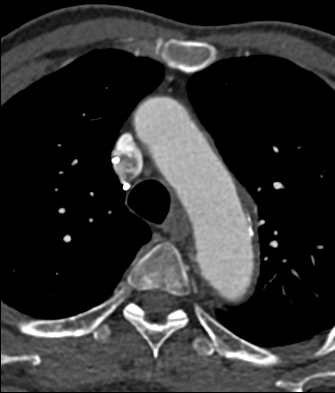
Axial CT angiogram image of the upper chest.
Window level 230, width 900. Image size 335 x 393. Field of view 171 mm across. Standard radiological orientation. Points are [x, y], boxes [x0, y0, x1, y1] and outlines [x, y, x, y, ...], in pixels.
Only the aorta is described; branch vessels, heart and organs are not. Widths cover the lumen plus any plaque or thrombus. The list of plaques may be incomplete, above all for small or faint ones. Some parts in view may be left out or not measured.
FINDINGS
Aortic arch outline [156, 97, 176, 101, 193, 117, 211, 151, 256, 206, 253, 227, 258, 247, 258, 276, 251, 291, 241, 299, 226, 298, 202, 274, 190, 216, 176, 189, 160, 171, 149, 154, 148, 145, 139, 138, 135, 129, 135, 113, 145, 101]: single lumen, without aneurysm or stenosis, seen along its length, about 31 mm in width. Non-calcified wall material: outline [235, 184, 248, 198, 251, 204, 250, 211, 242, 211]; outline [253, 238, 257, 239, 258, 276, 251, 291, 240, 299, 239, 296, 250, 283, 250, 275, 253, 270]. Calcified plaque: [251, 232].
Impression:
No aneurysm, dissection or stenosis here. Atherosclerosis, with calcified plaque and non-calcified plaque or thrombus.